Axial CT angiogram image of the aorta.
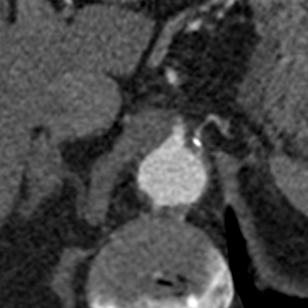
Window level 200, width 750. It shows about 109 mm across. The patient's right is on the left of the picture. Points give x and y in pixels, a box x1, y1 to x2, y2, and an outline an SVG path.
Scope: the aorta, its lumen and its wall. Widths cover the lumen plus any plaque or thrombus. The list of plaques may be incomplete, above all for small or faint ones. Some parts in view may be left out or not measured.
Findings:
Aorta outline M172 136H180L193 146V153L204 170L203 187L189 203H159L139 183L141 163Z: not aneurysmal, dissected or narrowed, 24 x 23 mm.
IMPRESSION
No aneurysm, dissection or stenosis here.